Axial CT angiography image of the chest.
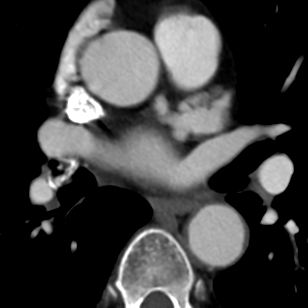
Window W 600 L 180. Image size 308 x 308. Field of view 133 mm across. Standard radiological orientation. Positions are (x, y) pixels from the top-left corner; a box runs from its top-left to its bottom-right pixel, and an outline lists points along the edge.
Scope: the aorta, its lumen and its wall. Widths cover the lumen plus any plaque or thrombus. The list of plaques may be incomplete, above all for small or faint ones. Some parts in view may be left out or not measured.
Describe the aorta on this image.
Ascending aorta (77, 33)-(153, 104): single lumen, without aneurysm or stenosis, measuring 34 by 31 mm.
Descending thoracic aorta (187, 204)-(249, 266): not aneurysmal, dissected or narrowed, measuring 27 by 27 mm. Patent lumen: outline (211, 205) (229, 208) (237, 216) (242, 229) (239, 253) (226, 263) (207, 262) (201, 259) (190, 245) (190, 224) (201, 210). Non-calcified wall material: outline (232, 208) (235, 208) (248, 224) (248, 246) (242, 255) (240, 250) (243, 229), on the left side.